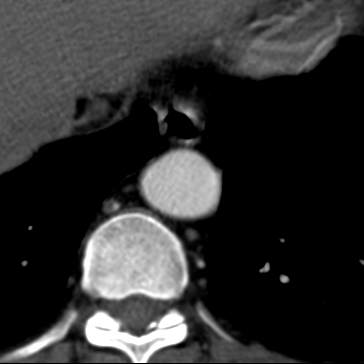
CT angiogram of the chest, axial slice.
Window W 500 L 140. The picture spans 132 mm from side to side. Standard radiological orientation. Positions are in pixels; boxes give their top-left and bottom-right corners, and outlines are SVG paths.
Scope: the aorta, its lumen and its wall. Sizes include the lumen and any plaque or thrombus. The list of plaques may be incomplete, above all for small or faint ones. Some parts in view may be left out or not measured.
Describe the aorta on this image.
Descending thoracic aorta: x1=143 y1=152 x2=218 y2=215
- finding: not aneurysmal, dissected or narrowed
- size: measuring 28 by 23 mm
- patent lumen: about 250 HU